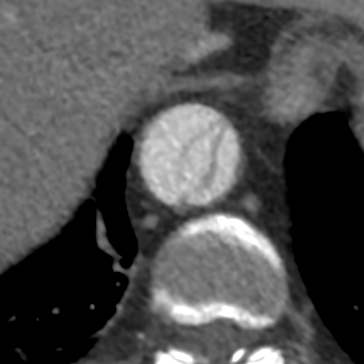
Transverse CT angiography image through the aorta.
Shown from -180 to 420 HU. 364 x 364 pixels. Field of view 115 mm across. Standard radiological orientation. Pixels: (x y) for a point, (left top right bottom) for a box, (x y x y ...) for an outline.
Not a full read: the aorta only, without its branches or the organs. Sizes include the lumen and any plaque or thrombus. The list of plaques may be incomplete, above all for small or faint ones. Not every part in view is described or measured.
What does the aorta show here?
[{"segment": "aorta", "location": "outline (187 105 200 105 215 112 236 143 232 176 209 201 166 201 151 189 144 175 142 155 151 129 166 114)", "finding": "dissection", "size": "measuring 32 by 30 mm", "true lumen": "outline (204 124 215 138 209 169 194 190 212 186 216 150 226 130 234 135 236 157 232 176 217 195 209 201 190 201 180 188 184 177 178 163 193 142 191 135), on the left posterior side, about 260 HU", "false lumen": "outline (187 105 200 105 215 112 217 117 197 128 181 146 177 163 181 195 175 201 166 201 151 189 151 182 144 175 144 142 166 114), on the right side, near 270 HU"}]